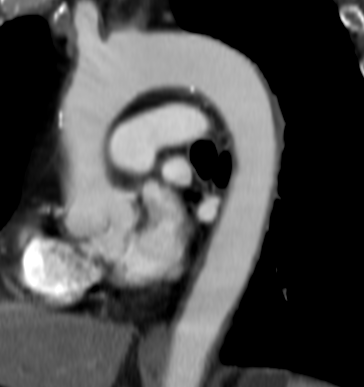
CT angiography, oblique sagittal view along the aortic arch.
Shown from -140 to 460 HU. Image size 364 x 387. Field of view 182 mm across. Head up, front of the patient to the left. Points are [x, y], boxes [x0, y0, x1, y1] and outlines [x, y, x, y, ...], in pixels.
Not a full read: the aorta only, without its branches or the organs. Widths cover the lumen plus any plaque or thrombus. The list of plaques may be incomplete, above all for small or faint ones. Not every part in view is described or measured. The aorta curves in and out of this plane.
FINDINGS
Aorta from the ascending part to the descending thoracic part [60, 29, 280, 386]: no aneurysm, dissection or stenosis, greatest width here about 33 mm. Non-calcified plaque or thrombus: outline [207, 244, 210, 247, 206, 255, 206, 263, 192, 289, 185, 312, 175, 324, 173, 321, 177, 306, 188, 292, 189, 280, 197, 267, 196, 262, 202, 252, 201, 248]; outline [229, 310, 232, 315, 226, 322, 225, 332, 218, 339, 220, 343, 214, 347, 217, 352, 212, 354, 213, 359, 209, 362, 208, 369, 204, 370, 207, 351, 215, 340]; outline [269, 97, 277, 106, 275, 119, 279, 127, 277, 135, 274, 134].
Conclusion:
No aneurysm, dissection or stenosis here. Non-calcified plaque or thrombus.